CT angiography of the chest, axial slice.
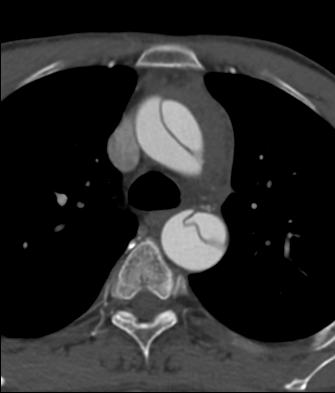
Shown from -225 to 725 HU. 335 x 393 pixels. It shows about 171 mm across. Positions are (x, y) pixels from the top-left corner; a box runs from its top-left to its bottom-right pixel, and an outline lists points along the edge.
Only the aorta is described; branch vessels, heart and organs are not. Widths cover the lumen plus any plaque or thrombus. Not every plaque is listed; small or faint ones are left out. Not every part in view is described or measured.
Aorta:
Ascending aorta (136, 88)-(224, 173): dissection, with two lumens, short axis about 40 mm (oblique cut). True lumen: (181, 122). False lumen: outline (152, 97) (160, 98) (160, 121) (165, 130) (187, 152) (202, 160) (198, 173) (185, 173) (170, 168) (153, 159) (140, 146) (136, 135) (136, 116) (140, 106), along the right posterior wall, near 450 HU. Non-calcified wall material: outline (170, 88) (184, 89) (193, 93) (222, 122) (224, 128) (223, 151) (210, 167) (203, 169) (203, 160) (197, 156) (202, 151) (203, 142) (202, 133) (193, 114) (185, 105) (176, 100) (162, 100) (159, 96) (154, 95) (159, 90), on the left side, about 60 HU.
Descending aorta (161, 210)-(224, 270): dissected, with a true and a false lumen, diameter about 32 mm. True lumen: (211, 228), on the left anterior side, about 490 HU. False lumen: (184, 246), on the right posterior side, near 490 HU.
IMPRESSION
Dissection of the ascending aorta and descending aorta. The ascending aorta is involved: Stanford type A.